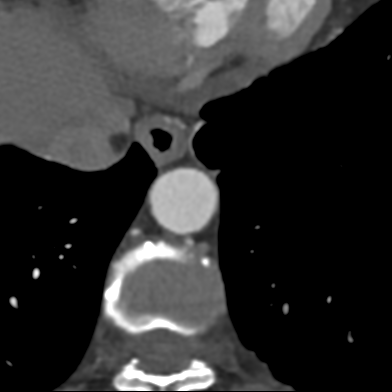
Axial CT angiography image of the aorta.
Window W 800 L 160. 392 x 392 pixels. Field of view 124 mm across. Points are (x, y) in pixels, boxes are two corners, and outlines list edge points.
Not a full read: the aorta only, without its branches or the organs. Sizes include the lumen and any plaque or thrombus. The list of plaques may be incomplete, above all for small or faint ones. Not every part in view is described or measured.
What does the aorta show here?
Aorta: outline (176, 170) (200, 172) (215, 191) (209, 217) (198, 228) (186, 232) (164, 226) (153, 211) (153, 187) (162, 176)
- finding: no aneurysm, dissection or stenosis
- size: diameter about 20 mm
- lumen: about 330 HU